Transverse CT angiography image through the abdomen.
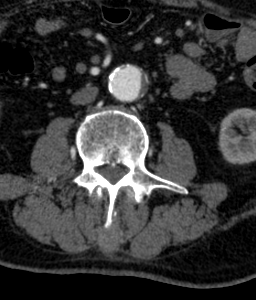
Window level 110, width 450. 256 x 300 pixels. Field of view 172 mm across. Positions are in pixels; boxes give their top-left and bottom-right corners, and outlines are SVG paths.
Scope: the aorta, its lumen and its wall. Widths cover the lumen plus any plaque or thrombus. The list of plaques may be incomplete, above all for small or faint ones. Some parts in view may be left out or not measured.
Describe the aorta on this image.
Abdominal aorta outline M124 64H132L145 78V90L142 95L135 100H121L108 89L110 75L118 67Z: single lumen, without aneurysm or stenosis, about 25 mm across. Patent lumen: outline M127 66H132L139 71L140 87L136 97L131 100H121L112 93L111 81L120 69Z, about 230 HU. Non-calcified wall material: outline M142 74L145 78V90L142 95L138 97Z, along the left wall. Wall calcification: (x=111, y=77), on the right side.